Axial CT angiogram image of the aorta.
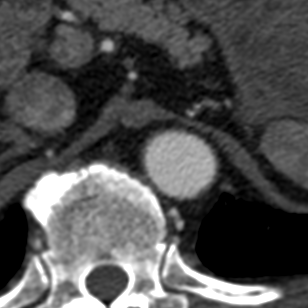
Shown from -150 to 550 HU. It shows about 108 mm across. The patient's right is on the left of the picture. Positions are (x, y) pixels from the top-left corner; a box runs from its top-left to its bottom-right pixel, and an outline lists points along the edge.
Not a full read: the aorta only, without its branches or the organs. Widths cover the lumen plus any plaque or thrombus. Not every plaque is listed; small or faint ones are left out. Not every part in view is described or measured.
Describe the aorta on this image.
Aorta outline (167, 134) (195, 138) (213, 158) (213, 173) (209, 180) (190, 194) (170, 194) (149, 173) (149, 148) (157, 138): not aneurysmal, dissected or narrowed, 24 x 21 mm.